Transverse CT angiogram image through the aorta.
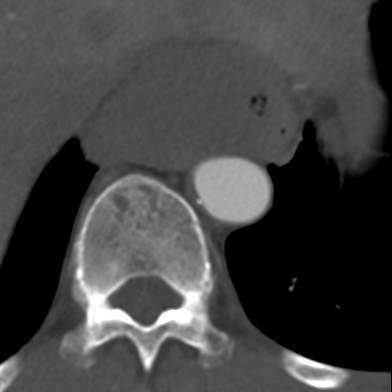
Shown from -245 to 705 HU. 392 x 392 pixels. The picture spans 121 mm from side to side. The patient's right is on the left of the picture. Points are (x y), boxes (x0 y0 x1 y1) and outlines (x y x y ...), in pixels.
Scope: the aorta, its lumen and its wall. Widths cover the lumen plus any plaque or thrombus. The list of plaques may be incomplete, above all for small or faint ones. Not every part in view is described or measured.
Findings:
Aorta (188 157 270 221): single lumen, without aneurysm or stenosis, about 20 mm wide, cut at a slant.
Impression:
No aneurysm, dissection or stenosis here.